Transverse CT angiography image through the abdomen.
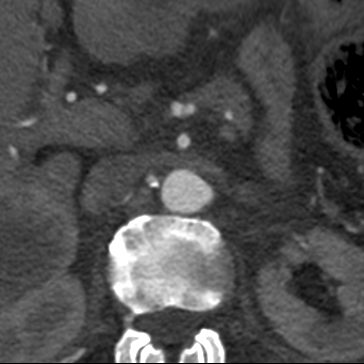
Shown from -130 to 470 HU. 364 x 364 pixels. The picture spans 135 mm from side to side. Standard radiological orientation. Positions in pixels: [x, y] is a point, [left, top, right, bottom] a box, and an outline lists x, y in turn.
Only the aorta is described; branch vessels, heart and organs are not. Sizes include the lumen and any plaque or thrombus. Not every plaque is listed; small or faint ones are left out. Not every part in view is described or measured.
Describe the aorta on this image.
Abdominal aorta [159, 168, 209, 213]: single lumen, without aneurysm or stenosis, 19 x 17 mm.